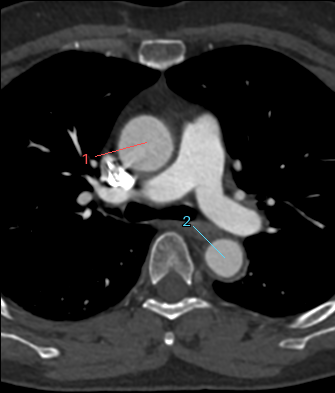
CT angiogram of the chest, axial slice.
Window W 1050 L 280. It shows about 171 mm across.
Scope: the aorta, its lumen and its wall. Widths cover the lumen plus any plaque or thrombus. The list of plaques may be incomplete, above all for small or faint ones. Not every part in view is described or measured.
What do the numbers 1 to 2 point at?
1. Lumen of the ascending aorta.
2. Lumen of the descending thoracic aorta.
Normal aorta here.